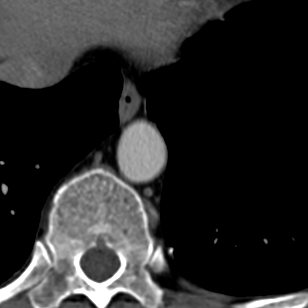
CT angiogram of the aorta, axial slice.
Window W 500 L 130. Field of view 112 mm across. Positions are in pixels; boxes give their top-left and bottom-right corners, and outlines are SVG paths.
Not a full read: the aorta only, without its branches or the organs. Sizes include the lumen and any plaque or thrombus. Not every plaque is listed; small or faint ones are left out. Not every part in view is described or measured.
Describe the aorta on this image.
[{"segment": "aorta", "location": "x1=119 y1=122 x2=164 y2=180", "finding": "no aneurysm, dissection or stenosis", "size": "about 17 mm wide, cut at a slant"}]